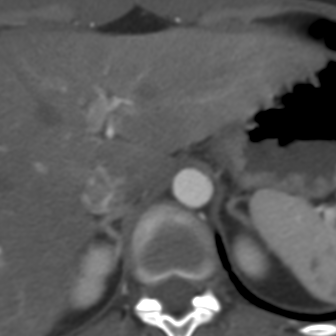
Transverse CT angiogram image through the aorta.
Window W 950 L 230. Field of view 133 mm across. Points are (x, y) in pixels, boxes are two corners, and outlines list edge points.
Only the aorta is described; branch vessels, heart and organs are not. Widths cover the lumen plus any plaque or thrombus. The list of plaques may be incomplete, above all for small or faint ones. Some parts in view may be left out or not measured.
Findings:
Aorta (173, 169)-(211, 206): unremarkable, measuring 16 by 14 mm. Lumen: near 390 HU.
Conclusion:
Normal aorta here.